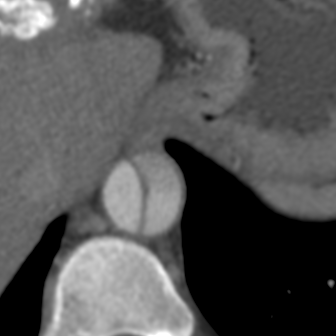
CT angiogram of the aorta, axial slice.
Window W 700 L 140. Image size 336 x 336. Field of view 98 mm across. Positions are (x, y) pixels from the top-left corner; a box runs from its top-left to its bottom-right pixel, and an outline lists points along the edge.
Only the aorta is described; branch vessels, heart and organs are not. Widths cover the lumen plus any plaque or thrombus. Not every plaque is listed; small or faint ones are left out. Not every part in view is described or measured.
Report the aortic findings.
Aorta (102, 156)-(180, 233): dissection, about 23 mm across. True lumen: outline (121, 161) (134, 168) (138, 187) (143, 191) (138, 231) (116, 226) (102, 200) (109, 173), along the right wall. False lumen: outline (146, 157) (163, 161) (180, 185) (177, 212) (159, 233) (144, 233) (148, 179) (136, 160), along the left wall, near 220 HU.